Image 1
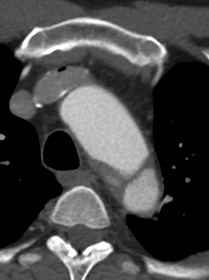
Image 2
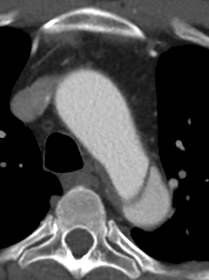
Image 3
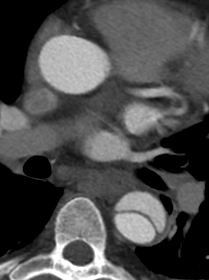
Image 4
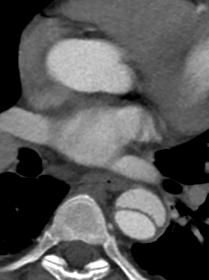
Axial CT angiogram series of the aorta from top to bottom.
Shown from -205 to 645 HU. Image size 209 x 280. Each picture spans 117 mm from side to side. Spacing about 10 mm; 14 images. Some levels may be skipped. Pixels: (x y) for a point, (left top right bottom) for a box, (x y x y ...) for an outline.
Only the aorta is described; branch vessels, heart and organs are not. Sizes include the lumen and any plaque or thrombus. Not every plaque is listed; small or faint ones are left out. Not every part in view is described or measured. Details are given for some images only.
Image 4. Descending thoracic aorta (114 188 165 239): dissection, with two lumens, about 28 mm across. True lumen: (135 224), along the posterior wall. False lumen: (142 200), on the anterior side, near 370 HU.
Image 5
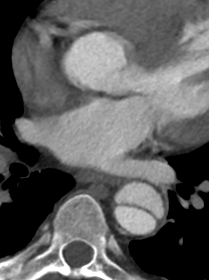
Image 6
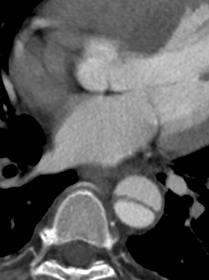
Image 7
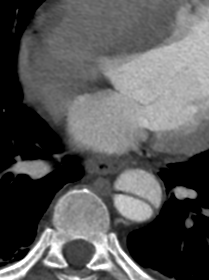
Image 6. Descending thoracic aorta (114 176 161 227): dissection, 29 x 26 mm. True lumen: (134 214), along the posterior wall. False lumen: (141 189), on the anterior side, near 350 HU.
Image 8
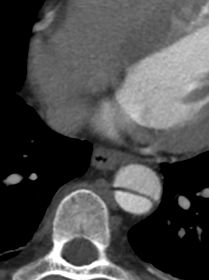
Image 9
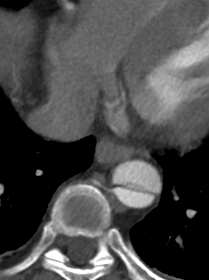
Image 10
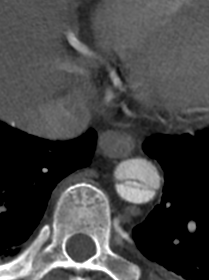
Image 9. Descending thoracic aorta (113 161 160 207): dissection, 28 x 26 mm. True lumen: (132 196), on the posterior side. False lumen: (137 175), on the anterior side, near 380 HU.
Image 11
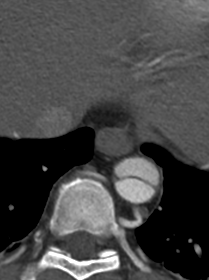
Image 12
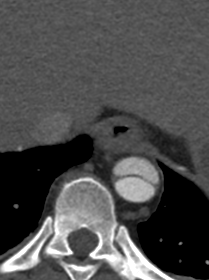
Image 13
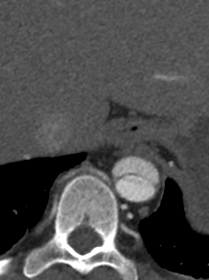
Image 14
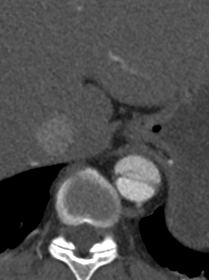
Image 13. Descending thoracic aorta (113 156 158 201): dissected, with a true and a false lumen, diameter about 25 mm. True lumen: (135 188), along the posterior wall. False lumen: (134 165), along the anterior wall, about 330 HU.
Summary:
Dissection of the aortic arch and descending thoracic aorta, seen from images 1 to 14, widest on image 4 (short axis about 28 mm).